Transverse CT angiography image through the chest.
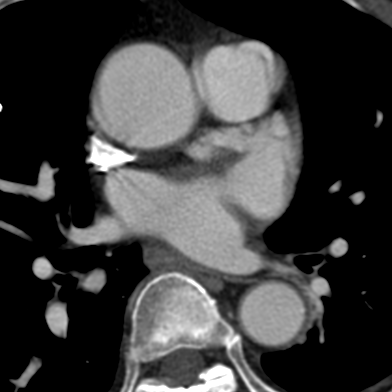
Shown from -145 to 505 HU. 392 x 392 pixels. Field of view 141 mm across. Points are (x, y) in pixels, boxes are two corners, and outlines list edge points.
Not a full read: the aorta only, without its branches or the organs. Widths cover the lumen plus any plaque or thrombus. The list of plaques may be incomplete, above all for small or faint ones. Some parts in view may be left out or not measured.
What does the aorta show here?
Proximal ascending aorta: (90, 42)-(194, 149)
- finding: borderline calibre; not dissected or narrowed
- size: about 38 mm across
- lumen: near 260 HU
Descending aorta: (241, 283)-(304, 344)
- finding: not aneurysmal, dissected or narrowed
- size: diameter about 22 mm